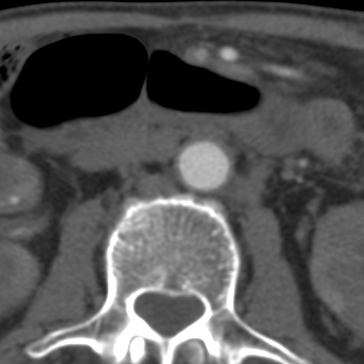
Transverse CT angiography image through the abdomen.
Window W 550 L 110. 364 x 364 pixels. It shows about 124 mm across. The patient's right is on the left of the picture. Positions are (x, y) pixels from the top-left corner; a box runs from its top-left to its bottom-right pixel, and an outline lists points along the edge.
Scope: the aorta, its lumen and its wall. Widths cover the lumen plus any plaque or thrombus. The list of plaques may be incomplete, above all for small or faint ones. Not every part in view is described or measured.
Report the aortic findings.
Abdominal aorta outline (199, 141) (218, 145) (228, 157) (228, 173) (218, 187) (197, 189) (181, 177) (179, 155) (185, 147): single lumen, without aneurysm or stenosis, about 17 mm across.